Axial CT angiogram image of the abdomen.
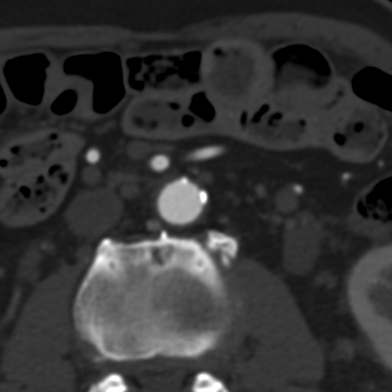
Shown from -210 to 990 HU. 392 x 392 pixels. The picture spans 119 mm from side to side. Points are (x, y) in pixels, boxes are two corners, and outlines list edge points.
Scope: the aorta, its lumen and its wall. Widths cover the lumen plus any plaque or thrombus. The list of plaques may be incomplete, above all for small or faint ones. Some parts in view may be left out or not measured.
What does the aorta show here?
Abdominal aorta (157, 176)-(207, 223): single lumen, without aneurysm or stenosis, about 15 mm across. Calcified plaque: (203, 196), along the left wall.